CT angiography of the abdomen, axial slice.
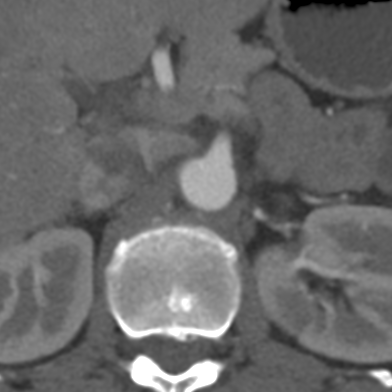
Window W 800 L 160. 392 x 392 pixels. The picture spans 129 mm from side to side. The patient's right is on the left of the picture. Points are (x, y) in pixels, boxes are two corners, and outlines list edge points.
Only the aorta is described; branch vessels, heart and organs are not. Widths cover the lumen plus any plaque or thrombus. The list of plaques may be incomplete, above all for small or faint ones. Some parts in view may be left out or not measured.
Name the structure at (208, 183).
Lumen of the abdominal aorta.
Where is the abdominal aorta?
(182, 150)-(234, 208).
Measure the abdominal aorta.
Diameter about 18 mm.
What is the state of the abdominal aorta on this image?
Normal.
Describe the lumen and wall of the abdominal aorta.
Lumen: near 300 HU.